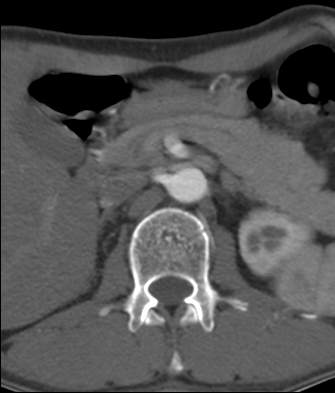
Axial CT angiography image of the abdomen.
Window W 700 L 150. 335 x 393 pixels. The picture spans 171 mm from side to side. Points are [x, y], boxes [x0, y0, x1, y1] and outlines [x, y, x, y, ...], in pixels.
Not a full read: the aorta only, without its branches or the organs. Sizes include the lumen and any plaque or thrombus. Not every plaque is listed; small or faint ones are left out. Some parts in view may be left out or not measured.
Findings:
Abdominal aorta [162, 162, 207, 202]: not aneurysmal, dissected or narrowed, 24 x 20 mm.
Conclusion:
No aneurysm, dissection or stenosis here.